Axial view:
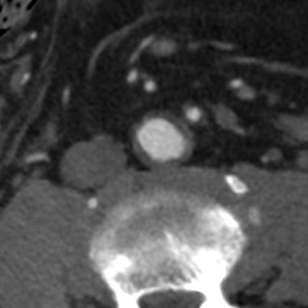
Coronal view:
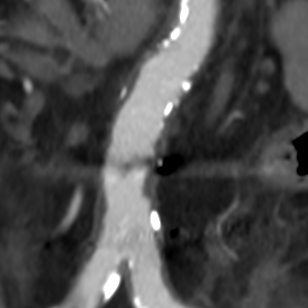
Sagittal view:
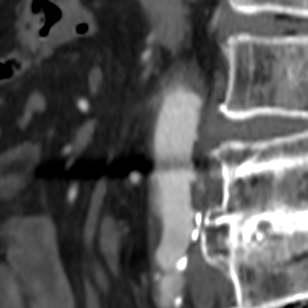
Enlarged CT angiogram views of one spot on the aorta in three planes.
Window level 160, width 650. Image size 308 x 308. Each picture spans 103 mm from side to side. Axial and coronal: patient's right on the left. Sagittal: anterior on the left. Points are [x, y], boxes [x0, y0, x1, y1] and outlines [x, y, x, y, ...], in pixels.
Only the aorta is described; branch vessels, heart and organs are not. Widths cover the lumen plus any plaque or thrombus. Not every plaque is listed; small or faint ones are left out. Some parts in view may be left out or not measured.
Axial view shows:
Abdominal aorta outline [158, 107, 179, 111, 192, 124, 196, 136, 192, 155, 179, 168, 167, 172, 147, 168, 134, 155, 130, 143, 134, 123, 146, 111]: narrowed lumen (stenosis), about 22 mm across. Lumen: outline [152, 119, 169, 123, 181, 135, 183, 150, 179, 156, 159, 160, 142, 147, 138, 131], 40% of the cross-section. Non-calcified plaque or thrombus: [180, 124], nearly circumferential.
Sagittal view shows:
Abdominal aorta outline [179, 73, 197, 74, 210, 103, 207, 148, 193, 158, 193, 169, 203, 172, 201, 256, 189, 256, 183, 271, 158, 271, 158, 258, 146, 255, 150, 252, 146, 173, 152, 170, 152, 153, 142, 147, 142, 123, 162, 75]: stenosis, up to about 22 mm wide on this picture. Lumen: [175, 133]. Non-calcified plaque or thrombus: [155, 222]; [171, 81]. Calcified plaque: [182, 263]; [198, 218].
Impression:
Stenosis of the abdominal aorta. Calcified plaque.